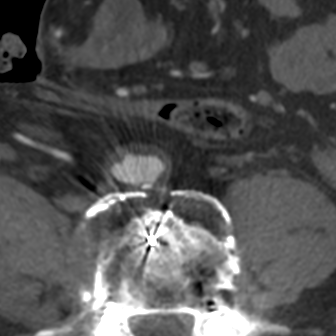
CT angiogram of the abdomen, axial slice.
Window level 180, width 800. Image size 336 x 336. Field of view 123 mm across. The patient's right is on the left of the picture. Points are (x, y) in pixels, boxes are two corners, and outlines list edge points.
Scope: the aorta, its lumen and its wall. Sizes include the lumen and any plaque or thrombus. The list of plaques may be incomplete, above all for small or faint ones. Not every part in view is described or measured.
FINDINGS
Abdominal aorta (110, 144)-(171, 191): thickened wall, lumen only mildly narrowed, 24 x 18 mm. Lumen: (139, 170), taking 45% of the vessel's area. Non-calcified wall material: (128, 187), on the right posterior side; (148, 151), along the left anterior wall.
IMPRESSION
Wall thickening (plaque or thrombus) of the abdominal aorta.